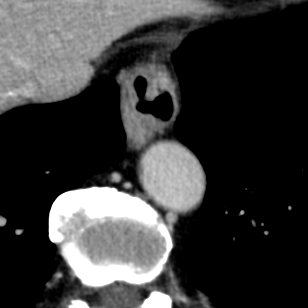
Transverse CT image through the chest.
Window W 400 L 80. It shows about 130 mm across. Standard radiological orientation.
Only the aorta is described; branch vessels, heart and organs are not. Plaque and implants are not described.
Aortic parts shown: descending aorta.
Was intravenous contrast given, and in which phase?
This is a venous-phase CT. The aortic blood measures about 170 HU.